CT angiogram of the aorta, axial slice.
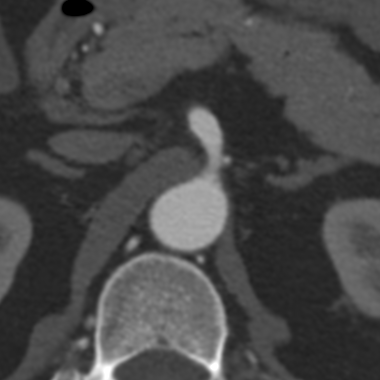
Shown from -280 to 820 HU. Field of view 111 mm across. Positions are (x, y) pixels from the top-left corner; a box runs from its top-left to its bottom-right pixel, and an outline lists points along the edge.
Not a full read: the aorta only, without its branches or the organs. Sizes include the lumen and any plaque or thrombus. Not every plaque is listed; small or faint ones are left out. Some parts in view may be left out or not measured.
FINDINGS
Aorta (151, 181)-(226, 249): no aneurysm, dissection or stenosis, 23 x 19 mm. Patent lumen: about 430 HU.
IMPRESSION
No aneurysm, dissection or stenosis here.